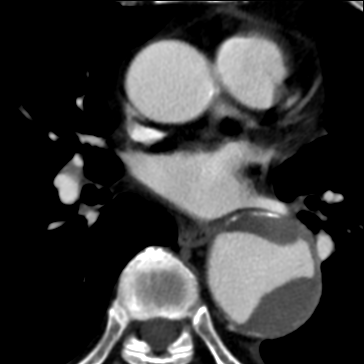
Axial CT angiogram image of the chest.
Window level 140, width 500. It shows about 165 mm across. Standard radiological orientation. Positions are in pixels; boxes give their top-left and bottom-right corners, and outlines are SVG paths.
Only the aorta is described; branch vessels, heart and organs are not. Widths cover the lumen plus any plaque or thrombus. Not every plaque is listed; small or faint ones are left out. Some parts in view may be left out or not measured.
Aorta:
Ascending aorta outline M160 41H177L191 47L215 74V98L188 119L158 120L146 116L134 105L127 91V77L131 64L147 47Z: slightly wide (borderline), with no dissection or stenosis, about 38 mm across. Lumen: near 260 HU. Calcified plaque: (x=210, y=93), along the left wall.
Descending aorta outline M261 210H272L298 227L308 238L320 268L319 292L310 310L295 325L274 334H256L231 322L220 310L207 276L208 252L225 222L229 218H243L251 212Z: aneurysmal dilatation, diameter about 53 mm. Lumen: outline M232 233L252 234L278 246H286L299 240L305 241L313 260V274L291 277L265 292L249 316L243 322H237L214 296L209 273L214 242L220 234Z. Non-calcified plaque or thrombus: (x=276, y=230), on the anterior side; (x=283, y=306), along the left posterior wall.
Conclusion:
Borderline calibre of the ascending aorta. Aneurysm of the descending aorta. Calcified plaque and non-calcified plaque or thrombus.